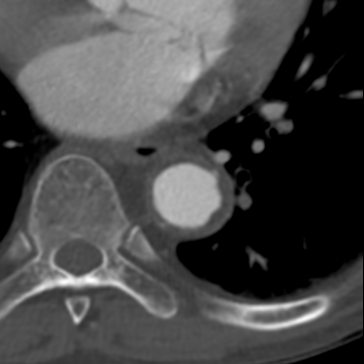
Axial CT angiogram image of the chest.
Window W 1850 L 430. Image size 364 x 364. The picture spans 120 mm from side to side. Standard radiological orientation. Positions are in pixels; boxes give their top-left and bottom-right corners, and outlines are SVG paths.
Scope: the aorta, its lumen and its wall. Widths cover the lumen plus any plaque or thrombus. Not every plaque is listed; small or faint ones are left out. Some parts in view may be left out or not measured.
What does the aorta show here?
Descending thoracic aorta x1=147 y1=158 x2=231 y2=232: no aneurysm, dissection or stenosis, 28 x 25 mm. Lumen: outline M180 162H192L205 168L221 193V205L196 228L167 224L153 206V181L159 172Z, about 780 HU. Non-calcified wall material: outline M222 178H227L231 187L229 212L214 228L204 230L203 226L222 205V193L218 188Z, on the left side.